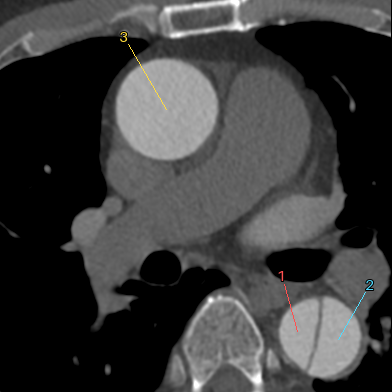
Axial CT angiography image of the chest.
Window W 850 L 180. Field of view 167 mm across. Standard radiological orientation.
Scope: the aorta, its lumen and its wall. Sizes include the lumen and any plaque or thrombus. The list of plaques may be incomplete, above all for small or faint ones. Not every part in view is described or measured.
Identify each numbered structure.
1. True lumen of the descending aorta.
2. False lumen of the descending aorta.
3. Patent lumen of the ascending aorta.
Mild dilatation of the ascending aorta. Dissection of the descending aorta. The ascending aorta is spared here and on the rest of the scan: Stanford type B.